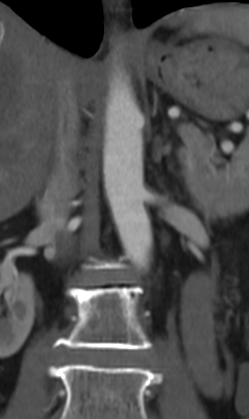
CT angiogram of the abdomen, coronal view.
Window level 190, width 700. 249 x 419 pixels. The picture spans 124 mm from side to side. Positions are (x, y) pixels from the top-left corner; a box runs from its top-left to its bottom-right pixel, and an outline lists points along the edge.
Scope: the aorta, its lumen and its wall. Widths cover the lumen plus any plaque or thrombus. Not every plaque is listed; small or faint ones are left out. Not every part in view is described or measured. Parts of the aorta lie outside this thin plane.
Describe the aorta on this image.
Abdominal aorta: (104, 79)-(150, 265)
- finding: single lumen, without aneurysm or stenosis
- size: up to about 20 mm wide on this picture